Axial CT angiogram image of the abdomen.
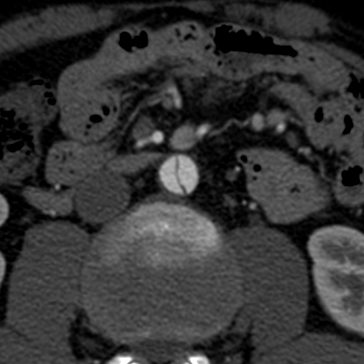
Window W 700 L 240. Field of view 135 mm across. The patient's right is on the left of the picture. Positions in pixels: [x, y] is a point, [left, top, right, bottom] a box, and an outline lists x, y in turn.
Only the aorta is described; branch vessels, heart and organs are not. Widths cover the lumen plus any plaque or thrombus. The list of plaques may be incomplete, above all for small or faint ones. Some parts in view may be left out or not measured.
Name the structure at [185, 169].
True lumen of the abdominal aorta.
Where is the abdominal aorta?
Outline [176, 158, 188, 158, 194, 166, 196, 179, 188, 190, 172, 190, 162, 180, 162, 166].
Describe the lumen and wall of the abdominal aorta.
True lumen: [185, 169], on the left side, about 350 HU. False lumen: [172, 176], on the right side, about 360 HU.
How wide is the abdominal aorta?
Measuring 13 by 12 mm.
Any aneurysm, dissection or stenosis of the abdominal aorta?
Dissection.